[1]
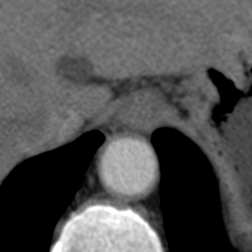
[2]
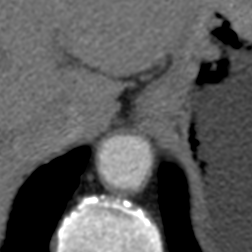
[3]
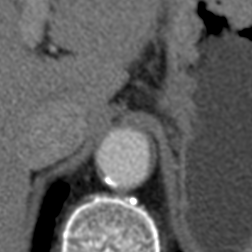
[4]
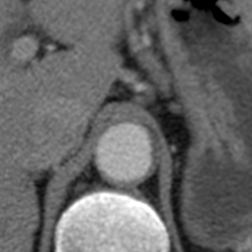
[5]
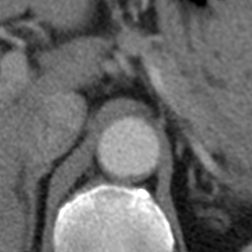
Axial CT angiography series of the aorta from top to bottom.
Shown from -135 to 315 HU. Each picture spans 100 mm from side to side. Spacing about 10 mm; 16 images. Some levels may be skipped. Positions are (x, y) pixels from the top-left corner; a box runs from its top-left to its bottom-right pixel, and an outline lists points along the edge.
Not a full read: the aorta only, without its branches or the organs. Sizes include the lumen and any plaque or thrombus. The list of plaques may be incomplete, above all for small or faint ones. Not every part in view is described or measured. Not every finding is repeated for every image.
Image 4. Aorta (97, 123)-(150, 180): single lumen, without aneurysm or stenosis, 23 x 21 mm.
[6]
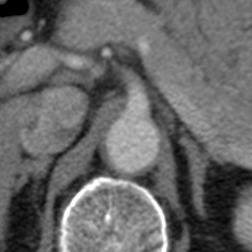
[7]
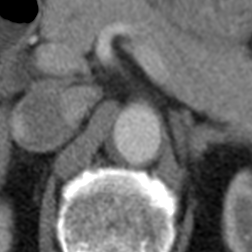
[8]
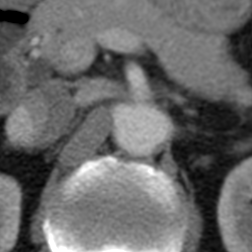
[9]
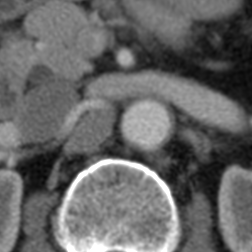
Image 6. Aorta (107, 107)-(157, 171): not aneurysmal, dissected or narrowed, about 20 mm wide, cut at a slant.
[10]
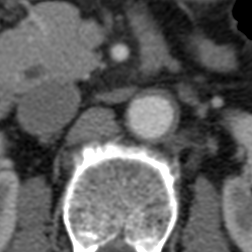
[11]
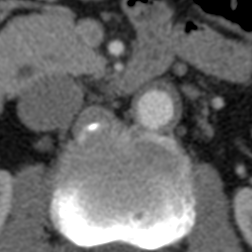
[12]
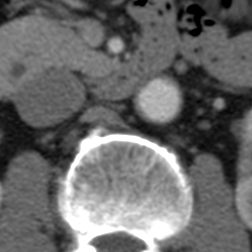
Image 10. Abdominal aorta (129, 96)-(172, 138): not aneurysmal, dissected or narrowed, about 17 mm across.
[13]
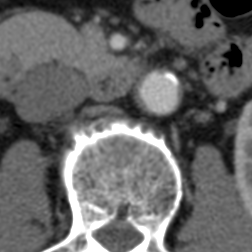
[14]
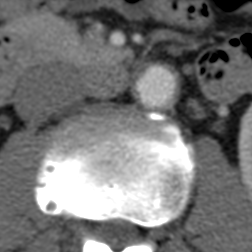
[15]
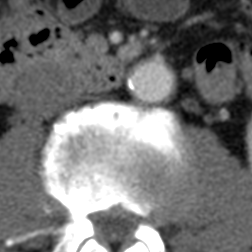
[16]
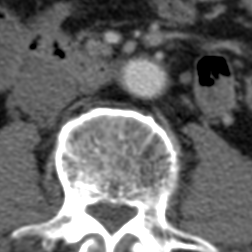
Image 14. Abdominal aorta (138, 66)-(174, 106): no aneurysm, dissection or stenosis, measuring 17 by 15 mm.
Impression:
No aneurysm, dissection or stenosis on these images. Atherosclerosis, with calcified and non-calcified wall material.